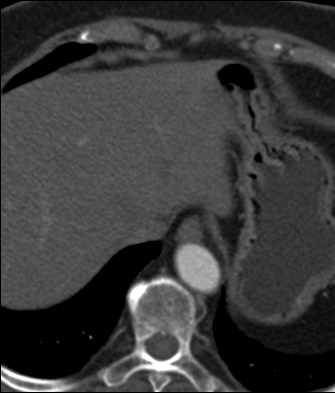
Transverse CT angiogram image through the aorta.
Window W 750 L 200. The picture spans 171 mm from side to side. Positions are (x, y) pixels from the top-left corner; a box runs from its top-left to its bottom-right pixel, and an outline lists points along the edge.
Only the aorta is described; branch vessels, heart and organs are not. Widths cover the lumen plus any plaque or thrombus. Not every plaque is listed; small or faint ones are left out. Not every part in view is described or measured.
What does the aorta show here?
Aorta (177, 244)-(218, 290): not aneurysmal, dissected or narrowed, about 19 mm wide, cut at a slant.